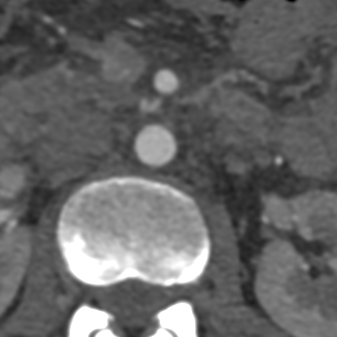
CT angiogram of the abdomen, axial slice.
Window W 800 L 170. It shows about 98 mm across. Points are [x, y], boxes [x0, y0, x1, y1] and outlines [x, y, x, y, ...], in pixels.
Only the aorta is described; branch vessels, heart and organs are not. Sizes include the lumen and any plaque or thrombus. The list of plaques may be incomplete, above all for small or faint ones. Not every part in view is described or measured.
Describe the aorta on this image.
Abdominal aorta: [136, 125, 174, 163]
- finding: normal
- size: about 12 mm across
- lumen: about 310 HU